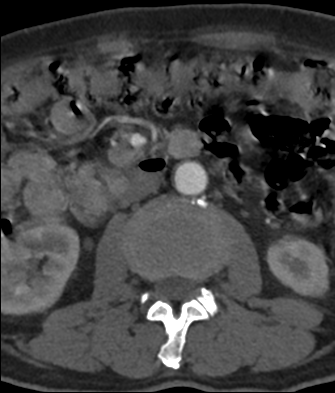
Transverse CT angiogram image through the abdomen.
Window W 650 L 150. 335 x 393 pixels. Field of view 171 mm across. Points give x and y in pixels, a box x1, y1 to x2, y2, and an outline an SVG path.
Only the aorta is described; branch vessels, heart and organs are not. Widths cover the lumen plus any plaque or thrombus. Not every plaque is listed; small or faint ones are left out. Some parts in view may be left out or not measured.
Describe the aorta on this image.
Abdominal aorta x1=173 y1=161 x2=205 y2=193: not aneurysmal, dissected or narrowed, 18 x 16 mm. Patent lumen: about 260 HU.